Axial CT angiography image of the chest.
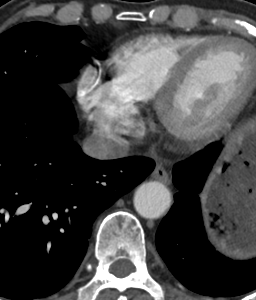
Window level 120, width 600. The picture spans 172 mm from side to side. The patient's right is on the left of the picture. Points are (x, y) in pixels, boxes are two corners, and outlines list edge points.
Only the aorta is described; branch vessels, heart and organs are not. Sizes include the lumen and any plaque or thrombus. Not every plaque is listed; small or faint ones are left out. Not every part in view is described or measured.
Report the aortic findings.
Descending aorta: outline (152, 182) (161, 184) (167, 190) (171, 198) (171, 206) (159, 217) (144, 216) (135, 206) (137, 191) (144, 184)
- finding: no aneurysm, dissection or stenosis
- size: about 24 mm across